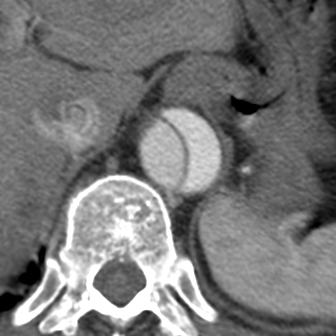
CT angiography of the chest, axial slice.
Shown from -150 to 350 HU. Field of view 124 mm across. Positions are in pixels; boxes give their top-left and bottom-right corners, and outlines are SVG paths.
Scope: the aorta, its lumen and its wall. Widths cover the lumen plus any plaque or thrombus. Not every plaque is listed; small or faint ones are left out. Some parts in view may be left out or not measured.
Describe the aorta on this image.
Descending thoracic aorta x1=141 y1=110 x2=218 y2=191: dissected, with a true and a false lumen, about 29 mm across. True lumen: (x=161, y=139), on the right side. False lumen: (x=203, y=155), on the left side, near 240 HU.